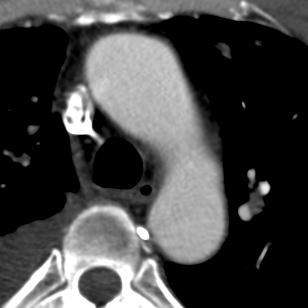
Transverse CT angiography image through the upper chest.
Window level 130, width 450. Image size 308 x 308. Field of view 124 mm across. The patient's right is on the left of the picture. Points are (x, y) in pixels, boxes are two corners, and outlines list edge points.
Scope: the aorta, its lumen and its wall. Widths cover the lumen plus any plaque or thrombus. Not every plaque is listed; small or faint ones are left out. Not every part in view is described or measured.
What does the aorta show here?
Aortic arch: outline (112, 34) (140, 34) (159, 40) (171, 50) (180, 67) (198, 119) (201, 142) (219, 171) (223, 200) (221, 240) (201, 260) (172, 258) (149, 230) (149, 214) (167, 173) (161, 152) (148, 140) (131, 134) (88, 96) (86, 57) (101, 37)
- finding: mild dilatation
- size: seen along its length, about 35 mm in width